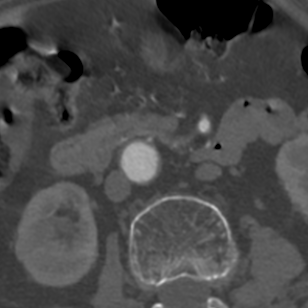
Axial CT angiogram image of the abdomen.
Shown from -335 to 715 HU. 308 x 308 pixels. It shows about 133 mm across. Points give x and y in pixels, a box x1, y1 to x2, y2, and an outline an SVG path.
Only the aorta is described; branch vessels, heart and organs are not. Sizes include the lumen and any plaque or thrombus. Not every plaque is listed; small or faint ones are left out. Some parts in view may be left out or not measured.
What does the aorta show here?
Abdominal aorta x1=122 y1=144 x2=155 y2=179: no aneurysm, dissection or stenosis, diameter about 15 mm.